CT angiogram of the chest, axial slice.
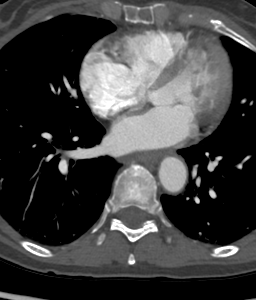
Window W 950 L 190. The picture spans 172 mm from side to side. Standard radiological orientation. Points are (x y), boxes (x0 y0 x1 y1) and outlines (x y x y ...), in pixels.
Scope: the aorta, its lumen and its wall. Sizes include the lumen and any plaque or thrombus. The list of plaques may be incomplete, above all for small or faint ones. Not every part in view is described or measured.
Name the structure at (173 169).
Patent lumen of the descending aorta.
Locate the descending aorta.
(159 157 185 191).
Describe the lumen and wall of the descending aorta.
Patent lumen: about 380 HU.
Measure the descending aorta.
About 18 mm wide, cut at a slant.
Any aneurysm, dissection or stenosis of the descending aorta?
No aneurysm, dissection or stenosis.